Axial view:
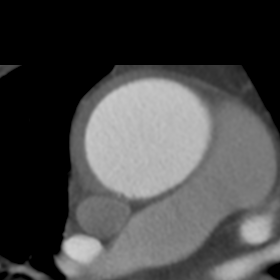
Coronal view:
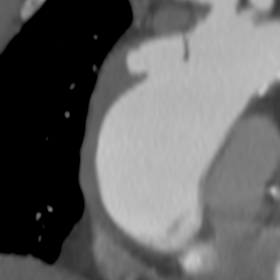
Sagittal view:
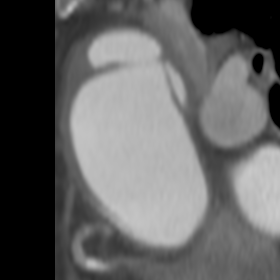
Enlarged CT angiography views of one spot on the aorta in three planes.
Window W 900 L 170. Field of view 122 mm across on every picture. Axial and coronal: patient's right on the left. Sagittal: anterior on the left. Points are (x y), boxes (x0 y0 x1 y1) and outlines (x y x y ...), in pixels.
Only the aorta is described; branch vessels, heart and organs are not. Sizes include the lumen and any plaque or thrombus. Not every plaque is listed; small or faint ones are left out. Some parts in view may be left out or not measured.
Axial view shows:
Ascending aorta outline (133 72 153 73 188 89 206 109 209 138 200 160 178 183 149 197 122 198 95 188 79 176 73 166 70 137 73 121 84 101 106 82): aneurysmal dilatation, 62 x 53 mm. Non-calcified wall material: outline (133 72 148 72 156 76 129 81 113 89 92 110 85 128 85 154 88 165 108 189 124 195 117 197 95 188 79 176 73 166 70 137 73 121 84 101 106 82), on the right side.
Impression:
Aneurysm of the ascending aorta. Non-calcified plaque or thrombus.